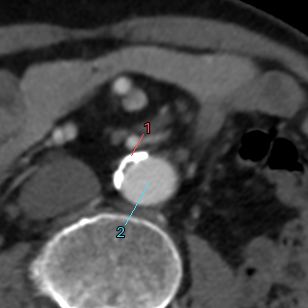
Axial CT angiography image of the abdomen.
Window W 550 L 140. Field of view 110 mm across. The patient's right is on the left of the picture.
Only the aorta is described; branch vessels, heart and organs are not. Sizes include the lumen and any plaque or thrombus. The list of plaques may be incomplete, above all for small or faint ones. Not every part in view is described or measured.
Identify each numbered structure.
1. Wall calcification in the abdominal aorta.
2. Patent lumen of the abdominal aorta.
No aneurysm, dissection or stenosis here. Atherosclerosis, with calcified plaque.